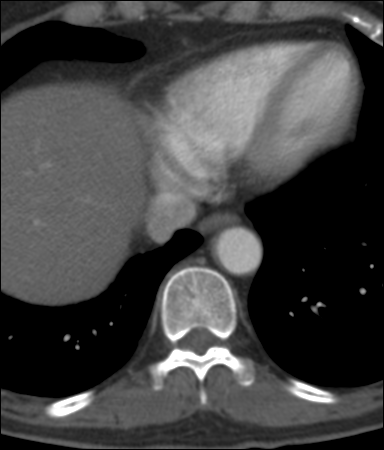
Axial CT angiography image of the chest.
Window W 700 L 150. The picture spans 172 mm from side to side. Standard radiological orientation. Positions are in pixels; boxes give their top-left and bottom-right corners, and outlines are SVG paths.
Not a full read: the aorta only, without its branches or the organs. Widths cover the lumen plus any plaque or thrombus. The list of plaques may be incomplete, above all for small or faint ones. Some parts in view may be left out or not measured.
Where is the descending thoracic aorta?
x1=218 y1=228 x2=260 y2=272.
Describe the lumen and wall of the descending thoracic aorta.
Patent lumen: about 260 HU.
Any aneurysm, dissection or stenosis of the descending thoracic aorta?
No aneurysm, dissection or stenosis.
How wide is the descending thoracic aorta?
21 x 19 mm.